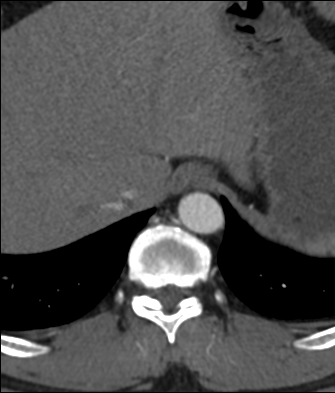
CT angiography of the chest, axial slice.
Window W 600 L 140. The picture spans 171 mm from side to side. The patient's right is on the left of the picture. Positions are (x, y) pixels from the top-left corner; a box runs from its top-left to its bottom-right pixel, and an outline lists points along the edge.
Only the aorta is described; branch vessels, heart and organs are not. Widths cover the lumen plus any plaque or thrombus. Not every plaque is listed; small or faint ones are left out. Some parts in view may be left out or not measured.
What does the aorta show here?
Descending thoracic aorta (179, 194)-(220, 232): single lumen, without aneurysm or stenosis, measuring 22 by 19 mm.